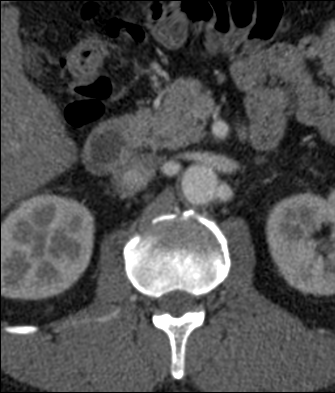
Axial CT angiography image of the abdomen.
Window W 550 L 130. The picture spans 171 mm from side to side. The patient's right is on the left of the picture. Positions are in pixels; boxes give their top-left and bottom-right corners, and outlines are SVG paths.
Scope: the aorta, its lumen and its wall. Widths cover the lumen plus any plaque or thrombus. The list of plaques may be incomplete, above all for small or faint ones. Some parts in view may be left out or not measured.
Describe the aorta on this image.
Abdominal aorta: x1=177 y1=165 x2=220 y2=207
- finding: single lumen, without aneurysm or stenosis
- size: measuring 22 by 22 mm
- lumen: outline M197 165H205L211 169L215 176V185L220 188V192L206 202L192 203L183 192L182 181L185 173L192 166Z
- non-calcified plaque or thrombus: (x=180, y=191), on the right posterior side